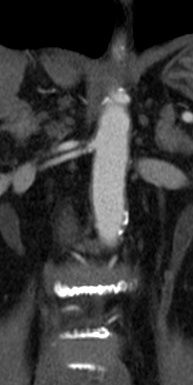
CT angiogram of the abdomen, coronal view.
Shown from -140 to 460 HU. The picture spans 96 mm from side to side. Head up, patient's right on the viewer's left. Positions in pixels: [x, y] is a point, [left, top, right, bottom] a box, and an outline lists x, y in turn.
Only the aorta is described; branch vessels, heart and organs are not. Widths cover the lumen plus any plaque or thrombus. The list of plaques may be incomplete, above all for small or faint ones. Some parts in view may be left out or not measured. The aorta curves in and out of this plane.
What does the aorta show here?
Abdominal aorta: [89, 105, 128, 240]
- finding: no aneurysm, dissection or stenosis
- size: up to about 16 mm wide on this picture
- wall calcification: [120, 232]